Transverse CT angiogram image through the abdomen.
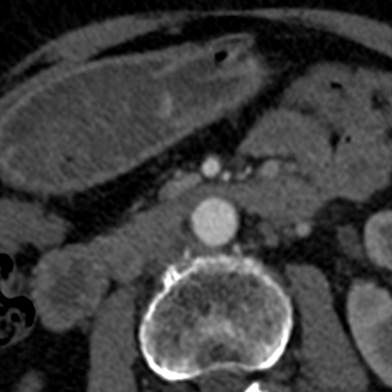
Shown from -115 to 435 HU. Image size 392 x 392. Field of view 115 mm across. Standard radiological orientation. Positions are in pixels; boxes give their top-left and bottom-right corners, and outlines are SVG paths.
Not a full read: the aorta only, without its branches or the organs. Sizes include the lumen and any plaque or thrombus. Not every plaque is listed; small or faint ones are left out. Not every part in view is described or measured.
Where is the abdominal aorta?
Outline M206 199H220L234 211V230L220 244H206L194 230V211Z.
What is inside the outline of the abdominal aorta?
Patent lumen: about 260 HU.
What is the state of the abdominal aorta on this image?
Single lumen, without aneurysm or stenosis.
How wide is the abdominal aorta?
About 13 mm across.